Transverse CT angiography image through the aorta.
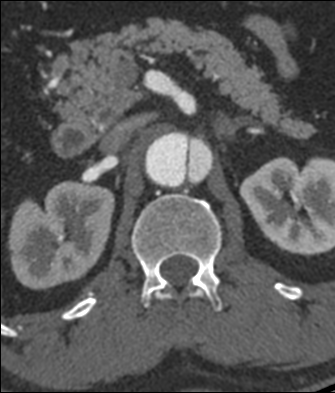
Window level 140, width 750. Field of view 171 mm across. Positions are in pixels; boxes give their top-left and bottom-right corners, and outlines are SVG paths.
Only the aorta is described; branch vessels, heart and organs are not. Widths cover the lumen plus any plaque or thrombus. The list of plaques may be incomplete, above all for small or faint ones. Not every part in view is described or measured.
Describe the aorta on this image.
Aorta: outline M169 132H182L192 138H200L209 147L213 161L209 173L202 180L198 182L185 181L179 186H165L156 184L147 175L145 154L148 147L153 140Z
- finding: dissected, with a true and a false lumen
- size: 36 x 28 mm
- true lumen: (x=200, y=160), on the left side
- false lumen: outline M169 132H182L188 139L186 151L188 154L185 161L188 165V173L177 186L156 184L145 171V154L148 147L153 140Z, along the right wall, about 380 HU